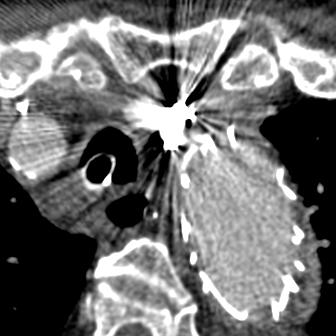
CT angiography of the upper chest, axial slice.
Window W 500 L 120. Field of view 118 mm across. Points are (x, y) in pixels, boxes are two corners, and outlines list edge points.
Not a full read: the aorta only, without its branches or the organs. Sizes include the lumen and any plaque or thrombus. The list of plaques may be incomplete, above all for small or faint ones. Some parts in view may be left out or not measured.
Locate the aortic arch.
(184, 143)-(318, 331).
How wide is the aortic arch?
Seen along its length, about 36 mm in width.
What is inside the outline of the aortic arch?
Contrast-filled lumen: outline (240, 143) (272, 167) (268, 178) (289, 216) (292, 259) (280, 289) (265, 290) (258, 318) (249, 300) (235, 306) (208, 275) (184, 203) (201, 174) (195, 157) (225, 166) (231, 156) (260, 169), about 200 HU. Non-calcified wall material: (258, 325); (297, 305). A stent is in place; its struts show as bright spots around the lumen.
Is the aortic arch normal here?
Partly aneurysmal.